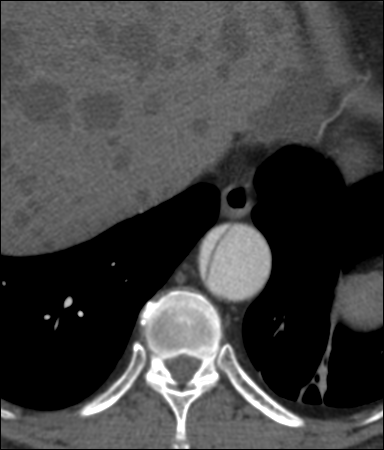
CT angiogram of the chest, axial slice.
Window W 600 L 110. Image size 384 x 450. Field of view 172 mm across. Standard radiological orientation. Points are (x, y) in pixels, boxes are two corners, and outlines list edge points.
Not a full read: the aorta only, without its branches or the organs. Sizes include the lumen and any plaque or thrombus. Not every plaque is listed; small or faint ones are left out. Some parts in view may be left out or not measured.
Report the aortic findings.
[{"segment": "descending thoracic aorta", "location": "outline (234, 225) (242, 225) (253, 230) (263, 240) (269, 257) (269, 266) (261, 284) (252, 293) (242, 297) (228, 297) (216, 293) (201, 273) (204, 240) (216, 228)", "finding": "dissection", "size": "33 x 31 mm", "true lumen": "outline (219, 227) (224, 227) (224, 231) (210, 251) (206, 270) (201, 272) (204, 240), along the right anterior wall, near 240 HU", "false lumen": "outline (234, 225) (242, 225) (253, 230) (263, 240) (269, 257) (269, 266) (261, 284) (252, 293) (242, 297) (228, 297) (216, 293) (208, 283) (212, 265), about 220 HU"}]